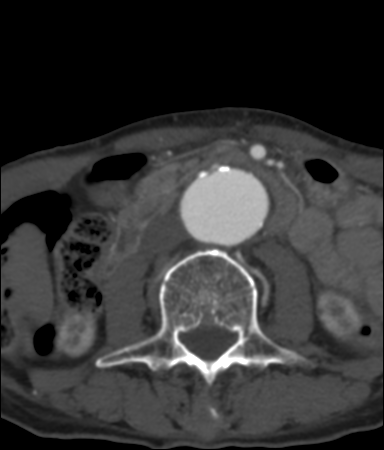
Axial CT angiogram image of the abdomen.
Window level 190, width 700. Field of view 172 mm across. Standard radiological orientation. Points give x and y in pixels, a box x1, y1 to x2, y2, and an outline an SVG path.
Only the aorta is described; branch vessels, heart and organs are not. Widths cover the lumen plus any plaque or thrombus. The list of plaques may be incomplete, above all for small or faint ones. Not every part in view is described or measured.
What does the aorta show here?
Abdominal aorta: x1=180 y1=165 x2=267 y2=245
- finding: aneurysmal dilatation
- size: measuring 40 by 35 mm
- wall calcification: (x=202, y=175), on the right anterior side; (x=223, y=169), along the anterior wall